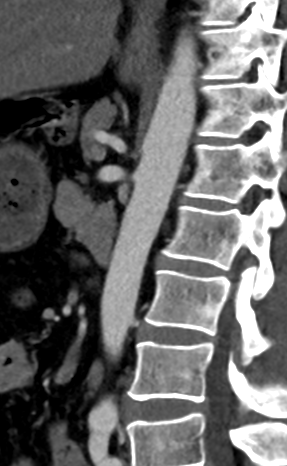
CT angiogram of the abdomen, sagittal view.
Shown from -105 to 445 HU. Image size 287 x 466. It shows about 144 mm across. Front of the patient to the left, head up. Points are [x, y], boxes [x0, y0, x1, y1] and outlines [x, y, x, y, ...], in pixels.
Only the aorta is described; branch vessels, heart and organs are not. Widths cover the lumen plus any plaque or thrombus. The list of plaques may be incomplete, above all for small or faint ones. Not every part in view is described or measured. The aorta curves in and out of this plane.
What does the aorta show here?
Aorta from the diaphragm to the abdominal part outline [180, 44, 192, 46, 195, 63, 191, 80, 194, 99, 192, 128, 165, 210, 143, 262, 132, 308, 133, 324, 127, 327, 120, 348, 110, 349, 103, 332, 105, 285, 125, 213, 135, 191, 133, 175, 143, 156, 144, 139, 164, 83, 176, 63]: single lumen, without aneurysm or stenosis, up to about 21 mm wide on this picture.
Abdominal aorta [89, 401, 117, 433]: not aneurysmal, dissected or narrowed, greatest width here about 13 mm.